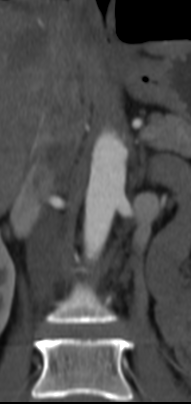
CT angiography of the abdomen, coronal view.
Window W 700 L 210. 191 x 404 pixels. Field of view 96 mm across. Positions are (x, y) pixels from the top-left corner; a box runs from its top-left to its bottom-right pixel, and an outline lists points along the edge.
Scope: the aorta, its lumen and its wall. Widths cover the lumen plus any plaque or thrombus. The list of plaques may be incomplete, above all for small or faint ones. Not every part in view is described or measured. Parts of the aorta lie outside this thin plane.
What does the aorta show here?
Abdominal aorta (85, 134)-(127, 253): unremarkable, greatest width here about 18 mm.